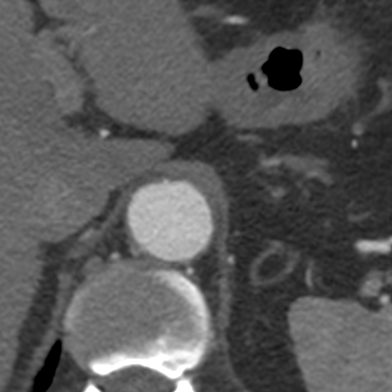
Axial CT angiography image of the aorta.
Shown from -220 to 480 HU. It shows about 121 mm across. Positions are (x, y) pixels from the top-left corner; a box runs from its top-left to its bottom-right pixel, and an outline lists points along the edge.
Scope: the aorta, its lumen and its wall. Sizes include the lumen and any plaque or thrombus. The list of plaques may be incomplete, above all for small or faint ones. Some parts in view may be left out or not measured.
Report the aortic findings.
Aorta (127, 181)-(211, 261): no aneurysm, dissection or stenosis, about 26 mm across. Patent lumen: about 280 HU.